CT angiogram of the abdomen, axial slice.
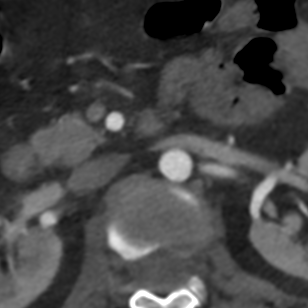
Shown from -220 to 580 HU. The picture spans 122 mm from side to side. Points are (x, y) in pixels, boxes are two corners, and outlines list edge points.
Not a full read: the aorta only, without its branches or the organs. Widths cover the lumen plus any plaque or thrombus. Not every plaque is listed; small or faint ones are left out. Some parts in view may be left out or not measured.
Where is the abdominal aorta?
(160, 150)-(189, 179).
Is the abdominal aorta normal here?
Normal.
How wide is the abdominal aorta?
Measuring 12 by 12 mm.
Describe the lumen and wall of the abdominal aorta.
Lumen: about 390 HU.